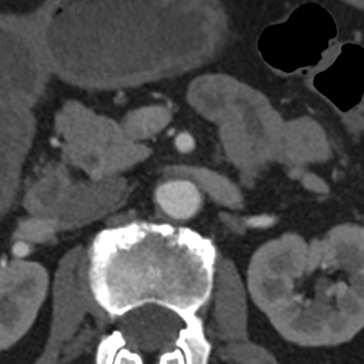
CT angiogram of the abdomen, axial slice.
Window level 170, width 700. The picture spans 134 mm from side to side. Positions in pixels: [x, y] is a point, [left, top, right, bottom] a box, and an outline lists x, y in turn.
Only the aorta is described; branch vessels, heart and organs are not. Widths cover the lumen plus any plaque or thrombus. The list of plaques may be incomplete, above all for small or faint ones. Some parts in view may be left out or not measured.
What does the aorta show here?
[{"segment": "abdominal aorta", "location": "outline [172, 175, 191, 179, 200, 192, 196, 210, 183, 219, 165, 216, 155, 203, 159, 184]", "finding": "no aneurysm, dissection or stenosis", "size": "diameter about 17 mm", "contrast-filled lumen": "outline [176, 180, 190, 182, 200, 196, 198, 206, 186, 218, 174, 218, 157, 201, 159, 186]"}]